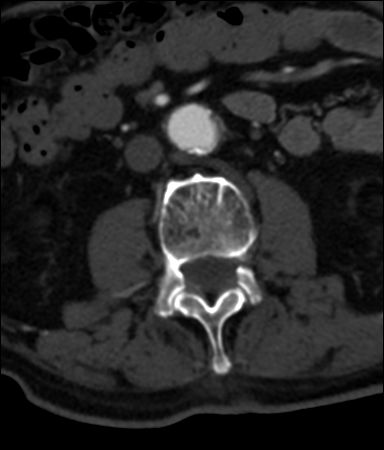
CT angiogram of the abdomen, axial slice.
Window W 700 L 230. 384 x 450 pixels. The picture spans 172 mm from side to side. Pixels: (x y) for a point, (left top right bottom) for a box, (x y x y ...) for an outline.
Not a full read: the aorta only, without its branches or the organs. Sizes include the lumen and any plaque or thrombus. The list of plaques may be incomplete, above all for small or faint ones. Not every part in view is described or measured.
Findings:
Abdominal aorta outline (188 105 200 105 210 112 210 120 215 126 215 147 212 150 192 153 183 150 171 138 168 132 171 116): single lumen, without aneurysm or stenosis, short axis about 20 mm (oblique cut).
Impression:
No aneurysm, dissection or stenosis here.